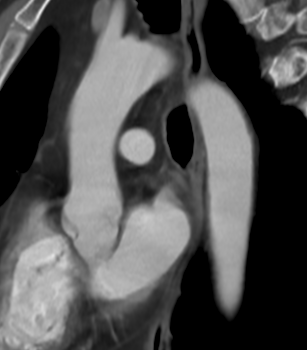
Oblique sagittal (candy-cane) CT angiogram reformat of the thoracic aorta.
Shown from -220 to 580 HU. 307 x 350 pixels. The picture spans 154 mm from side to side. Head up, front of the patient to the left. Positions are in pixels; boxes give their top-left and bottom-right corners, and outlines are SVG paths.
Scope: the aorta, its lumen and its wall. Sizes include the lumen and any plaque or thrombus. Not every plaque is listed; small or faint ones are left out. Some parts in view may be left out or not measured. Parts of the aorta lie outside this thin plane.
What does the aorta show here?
Aorta from the ascending part to the arch outline M107 29H112L114 32L118 29L121 37H129L135 42L149 44L160 50L167 57V62L165 71L131 102L114 134L111 163L116 192L72 193L71 135L74 100L85 74L97 58Z: no aneurysm, dissection or stenosis, up to about 29 mm wide on this picture.
Descending aorta outline M207 83L221 89L236 106L243 120L251 152L248 212L245 220L240 277L235 292L228 295V303L222 294L221 265L212 230L211 192L209 190L211 172L208 149L200 115L192 101L195 87Z: no aneurysm, dissection or stenosis, up to about 21 mm wide on this picture.